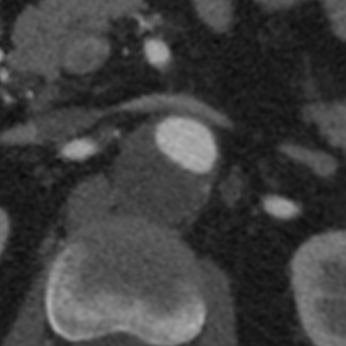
CT angiogram of the abdomen, axial slice.
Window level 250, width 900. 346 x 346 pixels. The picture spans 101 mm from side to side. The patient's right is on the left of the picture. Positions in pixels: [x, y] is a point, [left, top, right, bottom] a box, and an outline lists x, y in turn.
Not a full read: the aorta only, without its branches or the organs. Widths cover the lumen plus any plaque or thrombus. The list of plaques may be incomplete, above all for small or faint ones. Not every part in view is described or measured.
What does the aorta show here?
Abdominal aorta outline [167, 118, 190, 118, 212, 135, 212, 185, 200, 207, 188, 216, 176, 221, 154, 221, 127, 204, 118, 185, 118, 163, 132, 139]: dissection, measuring 32 by 27 mm. True lumen: [187, 143], on the left anterior side. False lumen: outline [152, 129, 159, 149, 183, 169, 212, 171, 212, 185, 205, 187, 208, 194, 200, 207, 176, 221, 154, 221, 142, 216, 127, 204, 118, 185, 118, 163, 123, 151, 132, 139], along the right posterior wall, about 30 HU.